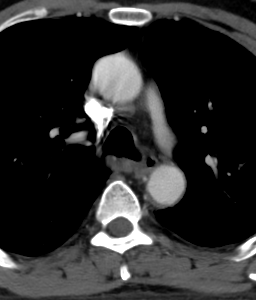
Transverse CT angiography image through the chest.
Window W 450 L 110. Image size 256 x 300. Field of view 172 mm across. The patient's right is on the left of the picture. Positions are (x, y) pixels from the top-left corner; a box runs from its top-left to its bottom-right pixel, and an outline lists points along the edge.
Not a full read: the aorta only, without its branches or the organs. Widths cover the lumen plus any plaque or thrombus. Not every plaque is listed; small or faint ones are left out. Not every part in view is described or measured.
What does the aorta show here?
Ascending aorta: (92, 53)-(141, 102)
- finding: not aneurysmal, dissected or narrowed
- size: about 33 mm across
- patent lumen: near 210 HU
Descending aorta: (146, 166)-(185, 206)
- finding: single lumen, without aneurysm or stenosis
- size: measuring 28 by 27 mm
- non-calcified wall material: outline (147, 190) (158, 203) (168, 205) (158, 206) (154, 204) (146, 197), on the right posterior side, about 50 HU